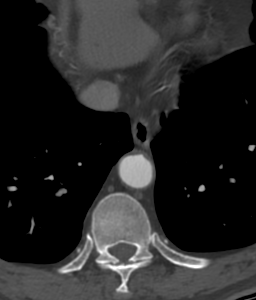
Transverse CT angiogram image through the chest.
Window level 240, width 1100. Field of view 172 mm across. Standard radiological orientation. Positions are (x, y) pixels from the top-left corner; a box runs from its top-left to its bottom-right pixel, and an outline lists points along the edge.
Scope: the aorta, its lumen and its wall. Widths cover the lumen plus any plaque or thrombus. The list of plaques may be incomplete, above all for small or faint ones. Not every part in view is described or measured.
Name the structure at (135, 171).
Lumen of the descending aorta.
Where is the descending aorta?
Outline (137, 155) (141, 155) (149, 163) (151, 171) (149, 181) (142, 186) (133, 186) (127, 183) (120, 174) (120, 165) (122, 161) (128, 156).
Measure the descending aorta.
About 22 mm across.
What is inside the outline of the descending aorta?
Lumen: about 460 HU.
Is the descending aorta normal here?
Not aneurysmal, dissected or narrowed.